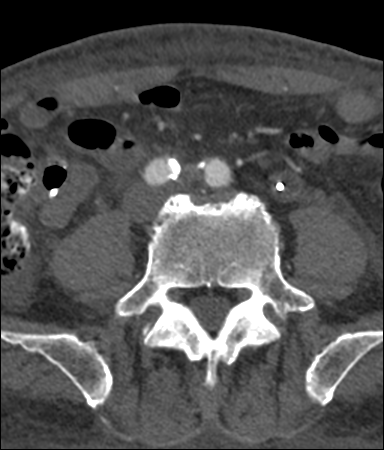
Transverse CT angiography image through the lower abdomen.
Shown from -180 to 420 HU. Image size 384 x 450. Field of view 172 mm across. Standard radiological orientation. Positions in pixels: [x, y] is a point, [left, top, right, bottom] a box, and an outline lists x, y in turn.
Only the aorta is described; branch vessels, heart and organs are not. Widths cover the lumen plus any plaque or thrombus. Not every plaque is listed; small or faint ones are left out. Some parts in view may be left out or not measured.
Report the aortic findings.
Right iliac artery [144, 156, 180, 185]: no aneurysm, dissection or stenosis, short axis about 12 mm (oblique cut). Contrast-filled lumen: outline [159, 158, 165, 158, 171, 173, 165, 182, 150, 185, 144, 177, 146, 166]. Wall calcification: [176, 168], along the left wall.
Left iliac artery [197, 156, 230, 189]: not aneurysmal, dissected or narrowed, about 15 mm across. Contrast-filled lumen: outline [210, 159, 218, 159, 227, 165, 230, 180, 225, 185, 211, 186, 206, 182, 204, 167], about 240 HU. Non-calcified wall material: [200, 178], along the right posterior wall, near 40 HU. Wall calcification: [202, 164], along the right anterior wall.